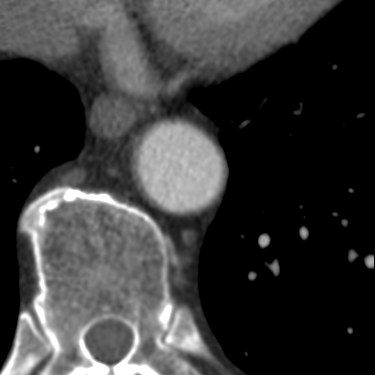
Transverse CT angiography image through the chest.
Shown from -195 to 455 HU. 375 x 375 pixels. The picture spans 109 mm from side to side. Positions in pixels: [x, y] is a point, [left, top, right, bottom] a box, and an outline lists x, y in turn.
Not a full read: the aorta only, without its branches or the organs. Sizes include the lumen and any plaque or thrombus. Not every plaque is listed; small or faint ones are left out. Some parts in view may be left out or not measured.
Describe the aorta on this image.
Descending aorta: outline [168, 119, 196, 123, 217, 146, 220, 179, 215, 193, 201, 205, 171, 210, 147, 198, 133, 179, 131, 156, 135, 143, 147, 128]
- finding: single lumen, without aneurysm or stenosis
- size: measuring 27 by 26 mm
- non-calcified plaque or thrombus: outline [140, 138, 144, 139, 139, 156, 144, 192, 135, 183, 131, 170, 133, 147], on the right side, near 80 HU